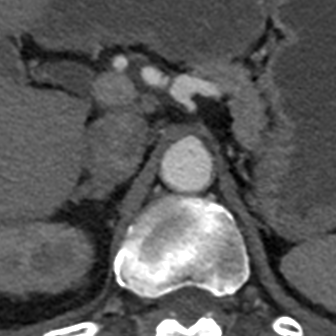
CT angiography of the aorta, axial slice.
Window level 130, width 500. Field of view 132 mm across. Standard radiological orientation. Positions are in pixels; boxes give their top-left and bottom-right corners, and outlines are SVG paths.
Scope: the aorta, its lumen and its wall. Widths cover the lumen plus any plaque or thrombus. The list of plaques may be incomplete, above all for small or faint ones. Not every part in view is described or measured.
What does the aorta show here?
[{"segment": "aorta", "location": "x1=161 y1=139 x2=216 y2=194", "finding": "not aneurysmal, dissected or narrowed", "size": "diameter about 22 mm"}]